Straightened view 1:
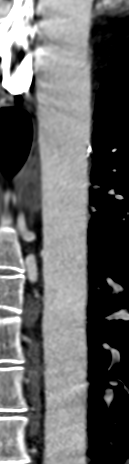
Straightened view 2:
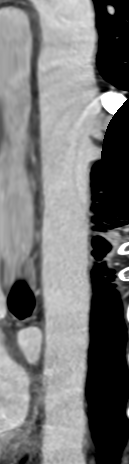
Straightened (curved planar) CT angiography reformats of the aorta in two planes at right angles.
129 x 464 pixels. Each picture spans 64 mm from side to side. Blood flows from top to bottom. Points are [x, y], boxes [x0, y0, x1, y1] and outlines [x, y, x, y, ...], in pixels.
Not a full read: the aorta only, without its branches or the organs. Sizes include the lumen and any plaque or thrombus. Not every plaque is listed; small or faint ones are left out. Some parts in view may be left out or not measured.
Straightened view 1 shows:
Aorta from the ascending part to the descending thoracic part outline [39, 0, 92, 0, 86, 41, 90, 83, 88, 135, 93, 149, 85, 159, 84, 463, 46, 463, 45, 459, 44, 216, 39, 87, 34, 62, 34, 53, 44, 54, 40, 46, 44, 41, 35, 32, 36, 23, 41, 19, 37, 9]: single lumen, without aneurysm or stenosis, greatest width here about 26 mm. Wall calcification: [89, 149].
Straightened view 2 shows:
Aorta from the ascending part to the descending thoracic part outline [32, 0, 89, 0, 93, 15, 90, 64, 95, 81, 91, 86, 101, 103, 96, 115, 101, 134, 91, 134, 89, 139, 101, 150, 87, 163, 86, 172, 83, 463, 44, 463, 47, 322, 42, 228, 46, 203, 38, 74, 44, 45, 40, 14]: not aneurysmal, dissected or narrowed, up to about 28 mm wide on this picture.
Impression:
No aneurysm, dissection or stenosis here. Atherosclerosis, with calcified plaque.